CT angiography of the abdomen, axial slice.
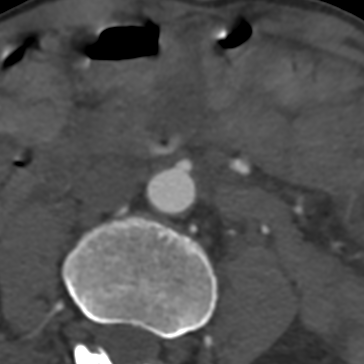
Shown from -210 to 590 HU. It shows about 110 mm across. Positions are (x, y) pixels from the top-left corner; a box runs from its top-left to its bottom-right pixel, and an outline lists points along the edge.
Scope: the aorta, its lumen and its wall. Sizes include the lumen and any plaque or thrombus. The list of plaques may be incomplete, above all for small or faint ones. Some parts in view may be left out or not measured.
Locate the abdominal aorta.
(147, 170)-(193, 211).
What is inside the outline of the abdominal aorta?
Patent lumen: near 290 HU.
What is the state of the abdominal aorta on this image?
Not aneurysmal, dissected or narrowed.
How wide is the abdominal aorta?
About 14 mm across.